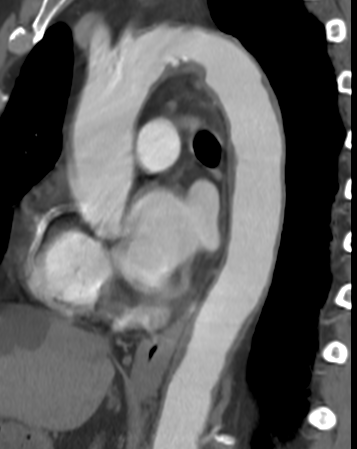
CT angiography, oblique sagittal view along the aortic arch.
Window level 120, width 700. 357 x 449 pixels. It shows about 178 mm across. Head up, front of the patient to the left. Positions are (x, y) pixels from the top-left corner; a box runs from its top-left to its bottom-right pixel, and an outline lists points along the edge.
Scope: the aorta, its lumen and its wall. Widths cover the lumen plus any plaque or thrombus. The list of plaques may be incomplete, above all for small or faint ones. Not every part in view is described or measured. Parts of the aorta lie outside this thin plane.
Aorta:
Aorta from the ascending part to the descending thoracic part (69, 27)-(286, 448): single lumen, without dissection or stenosis; this cut does not show the true width, greatest width here about 30 mm. Non-calcified plaque or thrombus: outline (230, 344) (236, 345) (236, 353) (220, 380) (219, 390) (211, 396) (210, 389) (218, 378) (224, 363) (224, 355); outline (201, 72) (206, 73) (205, 80) (218, 95) (230, 122) (230, 137) (238, 159) (234, 191) (223, 190) (226, 177) (226, 150) (223, 148) (221, 117) (211, 97) (205, 93) (200, 84); outline (281, 197) (284, 198) (285, 207) (283, 237) (279, 240) (278, 255) (269, 288) (264, 291) (279, 225).
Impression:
No dissection or stenosis here. Atherosclerosis, with non-calcified plaque or thrombus.